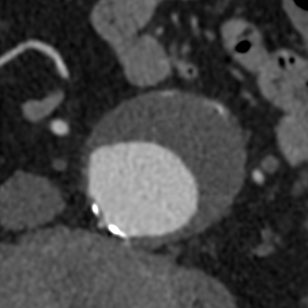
Axial CT angiography image of the abdomen.
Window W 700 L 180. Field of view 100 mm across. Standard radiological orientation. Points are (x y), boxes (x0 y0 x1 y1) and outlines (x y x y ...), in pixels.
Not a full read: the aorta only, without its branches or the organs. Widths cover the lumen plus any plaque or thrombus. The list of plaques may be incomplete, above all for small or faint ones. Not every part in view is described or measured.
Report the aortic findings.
Abdominal aorta: outline (153 92 193 94 226 108 241 134 243 166 239 183 228 202 203 229 177 241 162 239 145 243 124 239 99 222 91 208 89 183 83 171 83 150 93 129 106 121 114 110)
- finding: aneurysm
- size: diameter about 51 mm
- lumen: outline (119 143 153 143 171 152 185 166 195 185 195 210 182 225 160 235 131 235 113 221 104 222 101 205 89 193 91 154 100 147), on the right posterior side, near 300 HU
- non-calcified plaque or thrombus: (148 239), on the posterior side; (196 138), on the left anterior side
- wall calcification: (95 208), along the right posterior wall; (113 229), along the right posterior wall